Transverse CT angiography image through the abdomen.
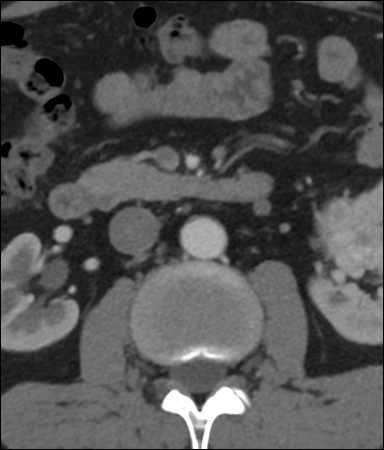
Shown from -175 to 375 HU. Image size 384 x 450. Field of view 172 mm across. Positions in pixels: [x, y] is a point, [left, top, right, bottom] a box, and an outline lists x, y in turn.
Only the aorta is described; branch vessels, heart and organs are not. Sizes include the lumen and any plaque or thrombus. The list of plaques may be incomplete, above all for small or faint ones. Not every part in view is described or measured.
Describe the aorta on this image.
Abdominal aorta: [183, 221, 222, 257]
- finding: not aneurysmal, dissected or narrowed
- size: about 17 mm across